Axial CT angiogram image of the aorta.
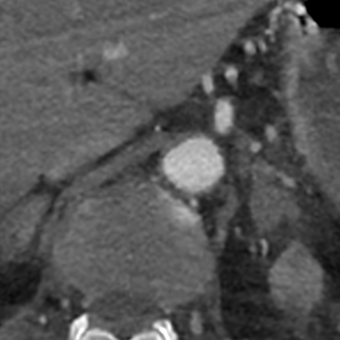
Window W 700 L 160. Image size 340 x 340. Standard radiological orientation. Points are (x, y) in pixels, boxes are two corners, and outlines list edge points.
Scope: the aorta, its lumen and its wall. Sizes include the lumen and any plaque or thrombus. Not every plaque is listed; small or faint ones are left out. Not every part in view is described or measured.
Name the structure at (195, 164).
Contrast-filled lumen of the aorta.
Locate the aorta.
(164, 140)-(221, 187).
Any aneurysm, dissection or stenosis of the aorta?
Single lumen, without aneurysm or stenosis.
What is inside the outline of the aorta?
Contrast-filled lumen: near 320 HU.